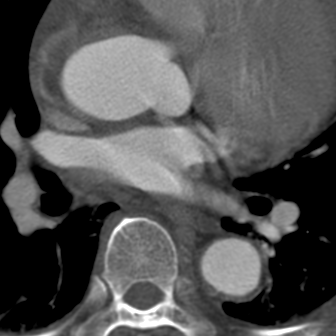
Axial CT angiography image of the chest.
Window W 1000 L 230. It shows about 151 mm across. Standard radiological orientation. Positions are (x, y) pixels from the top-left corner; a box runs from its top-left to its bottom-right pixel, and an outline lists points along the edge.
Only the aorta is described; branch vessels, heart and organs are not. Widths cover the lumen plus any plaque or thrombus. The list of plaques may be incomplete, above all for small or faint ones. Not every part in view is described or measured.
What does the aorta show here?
Proximal ascending aorta: outline (126, 35) (160, 42) (169, 50) (171, 61) (183, 73) (189, 86) (189, 96) (184, 101) (166, 113) (148, 107) (132, 116) (104, 119) (81, 110) (66, 96) (63, 89) (63, 69) (71, 56) (85, 45)
- finding: borderline calibre; not dissected or narrowed
- size: short axis about 37 mm (oblique cut)
Descending thoracic aorta: outline (227, 237) (251, 240) (262, 250) (266, 258) (266, 276) (262, 285) (244, 299) (226, 299) (216, 294) (203, 275) (202, 261) (206, 251) (214, 243)
- finding: no aneurysm, dissection or stenosis
- size: 29 x 28 mm
- patent lumen: outline (227, 239) (249, 243) (259, 257) (259, 276) (256, 285) (244, 294) (218, 290) (203, 275) (202, 261) (206, 251) (214, 243)
- non-calcified wall material: outline (251, 242) (262, 250) (266, 258) (266, 276) (262, 284) (258, 284) (260, 257), on the left side